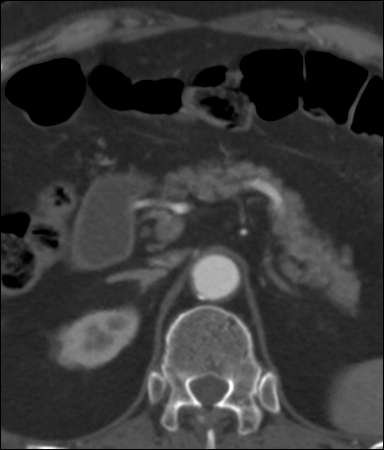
CT angiography of the aorta, axial slice.
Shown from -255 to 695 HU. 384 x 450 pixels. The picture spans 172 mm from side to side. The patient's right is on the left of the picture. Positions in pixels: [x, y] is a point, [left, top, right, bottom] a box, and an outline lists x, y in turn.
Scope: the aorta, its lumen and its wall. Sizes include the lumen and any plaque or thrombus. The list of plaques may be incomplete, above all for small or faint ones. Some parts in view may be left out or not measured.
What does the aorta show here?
Aorta: [192, 255, 237, 299]
- finding: single lumen, without aneurysm or stenosis
- size: diameter about 21 mm
- patent lumen: near 390 HU